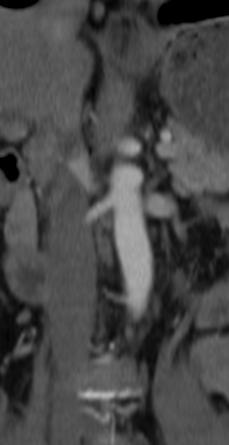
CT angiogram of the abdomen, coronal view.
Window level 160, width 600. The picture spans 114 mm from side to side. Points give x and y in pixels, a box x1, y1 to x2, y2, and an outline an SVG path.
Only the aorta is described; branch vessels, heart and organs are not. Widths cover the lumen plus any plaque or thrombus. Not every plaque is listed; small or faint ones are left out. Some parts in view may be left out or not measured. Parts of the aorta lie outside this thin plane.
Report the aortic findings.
Abdominal aorta outline M120 166H130L141 173L136 192L142 226L149 248L150 281L140 308H134L128 301V286L116 240V209L114 206H102L112 191L114 169Z: unremarkable, cut off-center by this plane.